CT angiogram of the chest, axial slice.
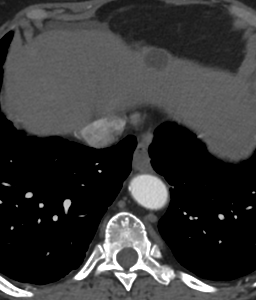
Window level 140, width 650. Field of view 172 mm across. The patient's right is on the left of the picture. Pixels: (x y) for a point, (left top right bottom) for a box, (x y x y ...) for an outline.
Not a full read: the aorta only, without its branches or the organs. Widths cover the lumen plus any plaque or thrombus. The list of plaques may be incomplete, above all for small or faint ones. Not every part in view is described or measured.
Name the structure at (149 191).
Lumen of the descending aorta.
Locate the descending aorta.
(130 175 166 208).
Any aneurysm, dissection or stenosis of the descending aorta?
Single lumen, without aneurysm or stenosis.
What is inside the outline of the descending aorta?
Lumen: near 330 HU.
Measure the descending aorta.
Short axis about 21 mm (oblique cut).